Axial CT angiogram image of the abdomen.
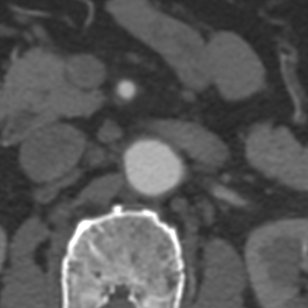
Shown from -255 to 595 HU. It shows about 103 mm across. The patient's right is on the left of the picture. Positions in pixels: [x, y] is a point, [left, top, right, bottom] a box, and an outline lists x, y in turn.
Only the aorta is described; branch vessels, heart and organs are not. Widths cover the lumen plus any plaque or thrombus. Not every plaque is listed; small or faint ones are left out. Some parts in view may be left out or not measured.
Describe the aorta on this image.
Abdominal aorta: [125, 141, 180, 194]
- finding: not aneurysmal, dissected or narrowed
- size: diameter about 18 mm